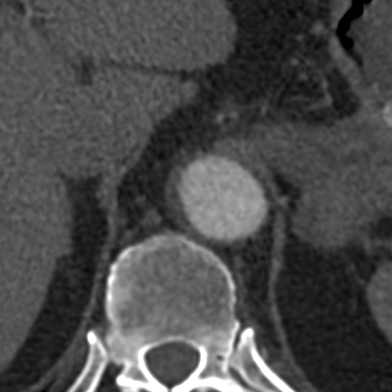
Transverse CT angiography image through the aorta.
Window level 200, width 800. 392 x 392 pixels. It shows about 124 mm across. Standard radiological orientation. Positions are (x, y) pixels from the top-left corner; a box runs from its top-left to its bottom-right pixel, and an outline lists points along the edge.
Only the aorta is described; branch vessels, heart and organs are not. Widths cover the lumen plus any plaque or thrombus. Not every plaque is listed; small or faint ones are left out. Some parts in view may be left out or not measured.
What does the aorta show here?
Aorta (164, 159)-(265, 240): not aneurysmal, dissected or narrowed, short axis about 26 mm (oblique cut). Patent lumen: outline (207, 159) (235, 163) (259, 187) (265, 210) (249, 232) (233, 238) (207, 236) (190, 219) (181, 197) (183, 174) (192, 163). Non-calcified plaque or thrombus: outline (182, 163) (187, 164) (187, 171) (182, 174) (180, 197) (201, 238) (192, 236) (173, 217) (164, 199) (167, 180), along the right wall, about 20 HU.